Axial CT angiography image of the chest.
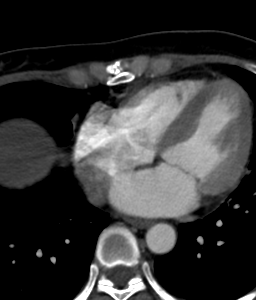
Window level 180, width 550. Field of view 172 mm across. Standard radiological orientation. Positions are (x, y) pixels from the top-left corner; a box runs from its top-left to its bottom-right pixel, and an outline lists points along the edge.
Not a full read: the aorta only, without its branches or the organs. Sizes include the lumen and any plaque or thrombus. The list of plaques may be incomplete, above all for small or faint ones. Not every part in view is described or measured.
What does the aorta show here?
Descending aorta (146, 224)-(174, 252): normal, diameter about 20 mm. Contrast-filled lumen: near 250 HU.